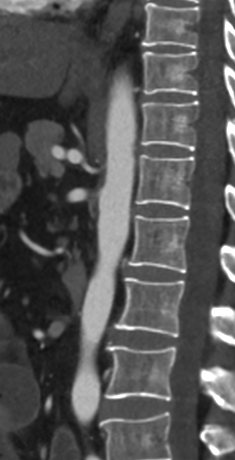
CT angiography of the abdomen, sagittal view.
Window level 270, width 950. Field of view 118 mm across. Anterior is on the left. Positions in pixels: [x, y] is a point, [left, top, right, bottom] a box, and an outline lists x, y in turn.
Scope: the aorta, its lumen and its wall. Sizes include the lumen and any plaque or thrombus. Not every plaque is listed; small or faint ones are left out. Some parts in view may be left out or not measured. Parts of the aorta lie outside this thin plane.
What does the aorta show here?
Aorta from the diaphragm to the abdominal part: outline [121, 78, 126, 78, 133, 89, 131, 101, 135, 123, 129, 220, 125, 243, 113, 272, 109, 315, 91, 355, 99, 383, 98, 403, 90, 418, 80, 420, 72, 404, 72, 392, 83, 357, 84, 301, 99, 262, 99, 192, 107, 173, 108, 110, 112, 89]
- finding: normal
- size: cut off-center by this plane